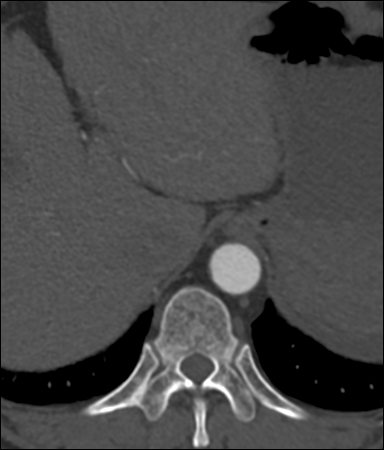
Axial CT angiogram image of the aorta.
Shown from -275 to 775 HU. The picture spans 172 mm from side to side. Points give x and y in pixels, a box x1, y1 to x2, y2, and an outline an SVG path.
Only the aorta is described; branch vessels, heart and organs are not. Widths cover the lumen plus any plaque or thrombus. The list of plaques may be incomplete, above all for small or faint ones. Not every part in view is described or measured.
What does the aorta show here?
[{"segment": "aorta", "location": "outline M223 245L246 246L258 259L260 275L247 291L230 293L215 283L210 260Z", "finding": "single lumen, without aneurysm or stenosis", "size": "measuring 23 by 22 mm", "lumen": "about 450 HU"}]